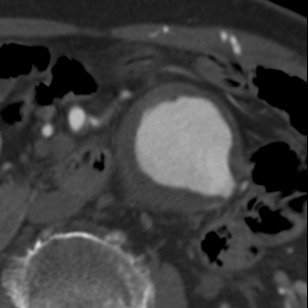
CT angiography of the abdomen, axial slice.
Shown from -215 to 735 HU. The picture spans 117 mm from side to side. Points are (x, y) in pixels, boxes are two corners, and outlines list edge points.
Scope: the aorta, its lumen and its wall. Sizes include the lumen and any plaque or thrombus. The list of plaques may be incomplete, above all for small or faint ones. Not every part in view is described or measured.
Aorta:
Abdominal aorta outline (164, 83) (189, 83) (201, 88) (217, 97) (229, 109) (235, 121) (242, 143) (242, 168) (231, 193) (214, 205) (201, 209) (176, 209) (150, 202) (135, 195) (117, 169) (114, 138) (119, 122) (144, 92): aneurysmal dilatation, diameter about 49 mm. Contrast-filled lumen: outline (182, 95) (210, 101) (229, 127) (231, 145) (228, 167) (234, 184) (227, 197) (203, 195) (189, 188) (159, 183) (139, 167) (135, 136) (142, 113) (159, 102) (174, 101), near 380 HU. Non-calcified wall material: (144, 185), nearly circumferential.
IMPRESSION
Aneurysm of the abdominal aorta. Non-calcified plaque or thrombus.